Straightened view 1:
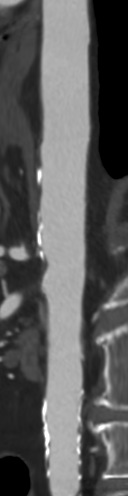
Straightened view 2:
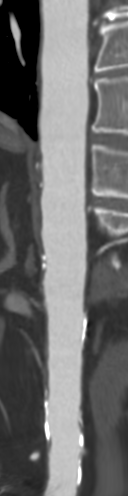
CT angiography: the aorta straightened along its center line, two perpendicular views.
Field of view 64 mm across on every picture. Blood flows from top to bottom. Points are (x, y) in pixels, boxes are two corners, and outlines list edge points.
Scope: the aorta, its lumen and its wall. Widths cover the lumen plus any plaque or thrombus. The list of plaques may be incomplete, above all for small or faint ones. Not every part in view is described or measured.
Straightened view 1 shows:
[{"segment": "aorta from the descending thoracic part to the abdominal part", "location": "(40, 0)-(90, 495)", "finding": "single lumen, without aneurysm or stenosis", "size": "up to about 24 mm wide on this picture"}]
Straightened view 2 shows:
[{"segment": "aorta from the descending thoracic part to the abdominal part", "location": "(39, 0)-(89, 495)", "finding": "single lumen, without aneurysm or stenosis", "size": "greatest width here about 24 mm"}]
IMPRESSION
No aneurysm, dissection or stenosis here.